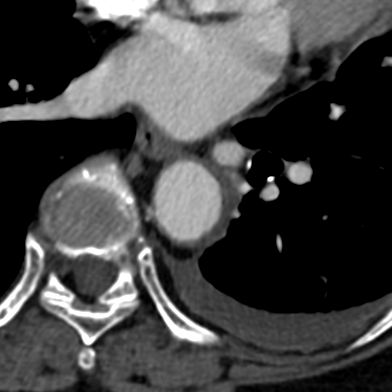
CT angiography of the chest, axial slice.
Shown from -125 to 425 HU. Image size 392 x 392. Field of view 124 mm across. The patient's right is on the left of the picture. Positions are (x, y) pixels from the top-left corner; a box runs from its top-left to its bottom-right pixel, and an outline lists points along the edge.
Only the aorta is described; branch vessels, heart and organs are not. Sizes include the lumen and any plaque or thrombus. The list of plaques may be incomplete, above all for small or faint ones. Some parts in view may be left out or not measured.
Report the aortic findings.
Descending aorta: (152, 160)-(234, 244)
- finding: single lumen, without aneurysm or stenosis
- size: 28 x 26 mm
- patent lumen: outline (176, 160) (200, 163) (219, 184) (221, 208) (217, 221) (195, 240) (172, 238) (152, 214) (156, 182), near 260 HU
- non-calcified wall material: outline (203, 160) (219, 163) (230, 172) (234, 182) (234, 210) (225, 227) (210, 242) (197, 244) (196, 240) (218, 221) (222, 208) (220, 184) (202, 164), on the left side